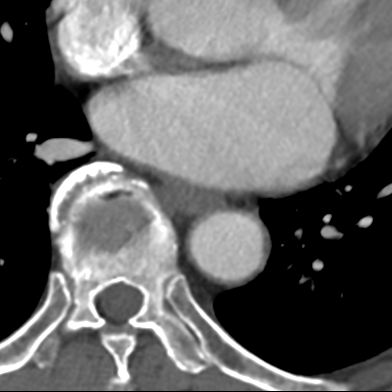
Axial CT angiography image of the chest.
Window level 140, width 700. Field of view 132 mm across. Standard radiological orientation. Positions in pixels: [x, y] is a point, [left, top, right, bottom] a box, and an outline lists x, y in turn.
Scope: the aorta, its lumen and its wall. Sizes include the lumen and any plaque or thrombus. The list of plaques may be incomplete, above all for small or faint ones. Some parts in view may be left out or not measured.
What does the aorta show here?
[{"segment": "descending thoracic aorta", "location": "[189, 211, 262, 280]", "finding": "not aneurysmal, dissected or narrowed", "size": "26 x 24 mm"}]